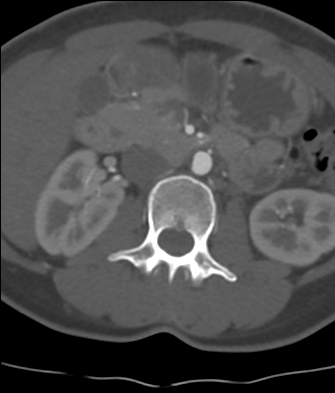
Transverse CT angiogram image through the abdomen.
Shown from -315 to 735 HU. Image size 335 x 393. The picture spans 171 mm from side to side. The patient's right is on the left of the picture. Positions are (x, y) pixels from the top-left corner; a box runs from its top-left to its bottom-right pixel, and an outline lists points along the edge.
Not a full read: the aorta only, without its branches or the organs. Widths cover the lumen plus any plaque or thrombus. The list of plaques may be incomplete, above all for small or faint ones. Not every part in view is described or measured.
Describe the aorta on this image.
Abdominal aorta: (194, 153)-(210, 172)
- finding: unremarkable
- size: 11 x 9 mm